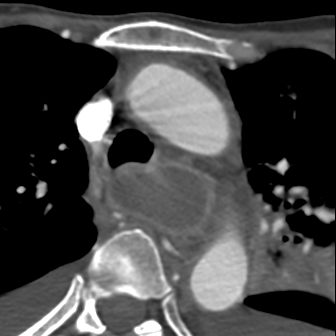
Transverse CT angiography image through the chest.
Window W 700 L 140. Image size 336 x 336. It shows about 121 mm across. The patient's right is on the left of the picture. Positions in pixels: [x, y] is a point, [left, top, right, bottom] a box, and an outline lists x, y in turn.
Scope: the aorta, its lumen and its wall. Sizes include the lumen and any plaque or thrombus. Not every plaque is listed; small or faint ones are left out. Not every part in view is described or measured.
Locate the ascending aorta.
[124, 63, 229, 155].
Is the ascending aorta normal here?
Single lumen, without aneurysm or stenosis.
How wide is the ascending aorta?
Cut lengthwise, about 24 mm wide.
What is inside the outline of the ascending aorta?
Contrast-filled lumen: near 290 HU.
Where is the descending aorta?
[191, 236, 246, 310].
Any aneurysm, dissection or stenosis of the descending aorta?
Single lumen, without aneurysm or stenosis.
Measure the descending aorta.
About 19 mm wide, cut at a slant.
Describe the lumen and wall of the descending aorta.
Contrast-filled lumen: about 320 HU.